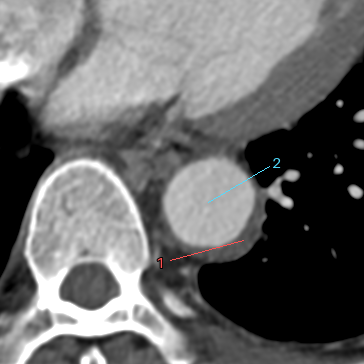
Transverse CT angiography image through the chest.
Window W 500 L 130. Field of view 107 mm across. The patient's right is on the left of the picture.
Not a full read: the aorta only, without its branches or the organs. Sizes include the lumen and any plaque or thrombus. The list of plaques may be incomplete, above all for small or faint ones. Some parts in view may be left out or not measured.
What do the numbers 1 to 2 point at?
1. Non-calcified plaque or thrombus in the descending thoracic aorta.
2. Contrast-filled lumen of the descending thoracic aorta.
No aneurysm, dissection or stenosis here. Atherosclerosis, with non-calcified plaque or thrombus.